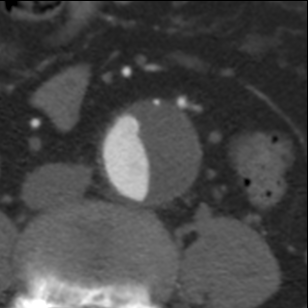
CT angiography of the abdomen, axial slice.
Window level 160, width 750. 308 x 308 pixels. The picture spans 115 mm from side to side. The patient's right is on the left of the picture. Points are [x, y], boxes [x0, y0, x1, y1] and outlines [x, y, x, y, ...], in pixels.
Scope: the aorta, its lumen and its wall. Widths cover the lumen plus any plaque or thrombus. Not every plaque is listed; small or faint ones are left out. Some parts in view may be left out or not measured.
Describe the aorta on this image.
Abdominal aorta [102, 104, 198, 205]: aneurysmal dilatation, about 37 mm across. Lumen: [125, 161], on the right side. Non-calcified wall material: outline [142, 104, 153, 104, 172, 111, 190, 127, 198, 142, 196, 172, 176, 198, 162, 205, 136, 205, 130, 202, 132, 198, 140, 201, 147, 192, 148, 163, 137, 134, 138, 122, 131, 116, 122, 117, 120, 113], on the left side.